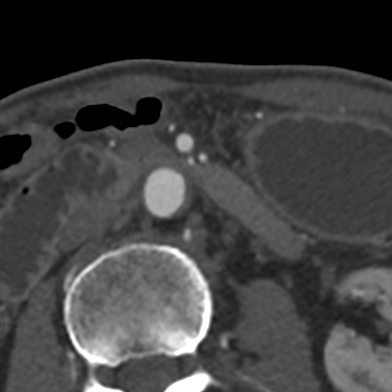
Axial CT angiography image of the abdomen.
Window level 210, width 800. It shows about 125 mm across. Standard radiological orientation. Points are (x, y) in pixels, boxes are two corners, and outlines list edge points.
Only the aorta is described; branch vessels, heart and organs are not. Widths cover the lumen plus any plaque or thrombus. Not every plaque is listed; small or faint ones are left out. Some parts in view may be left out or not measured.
Aorta:
Abdominal aorta (144, 169)-(189, 216): not aneurysmal, dissected or narrowed, measuring 16 by 15 mm. Contrast-filled lumen: near 340 HU.
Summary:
No aneurysm, dissection or stenosis here.